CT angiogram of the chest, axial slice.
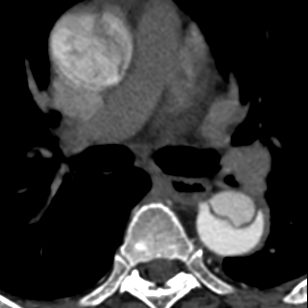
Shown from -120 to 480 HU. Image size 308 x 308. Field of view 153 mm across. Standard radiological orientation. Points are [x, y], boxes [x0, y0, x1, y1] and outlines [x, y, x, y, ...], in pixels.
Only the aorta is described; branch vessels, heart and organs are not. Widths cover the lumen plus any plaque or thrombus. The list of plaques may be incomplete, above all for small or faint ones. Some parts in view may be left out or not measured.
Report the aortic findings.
Ascending aorta outline [104, 13, 111, 13, 117, 17, 127, 29, 131, 37, 131, 55, 122, 78, 116, 84, 104, 88, 98, 95, 93, 95, 58, 74, 51, 54, 51, 34, 55, 26, 67, 15, 100, 16]: dissected, with a true and a false lumen, measuring 41 by 40 mm. True lumen: outline [104, 13, 111, 13, 117, 17, 131, 37, 130, 61, 122, 75, 121, 66, 124, 62, 121, 61, 119, 65, 116, 63, 113, 47, 117, 43, 109, 36, 102, 24, 101, 19], along the left anterior wall, near 210 HU. False lumen: outline [67, 15, 94, 15, 95, 23, 104, 29, 99, 35, 106, 40, 110, 38, 114, 42, 112, 47, 114, 60, 122, 78, 96, 95, 65, 80, 56, 71, 58, 66, 51, 54, 51, 34, 55, 26], near 260 HU.
Descending aorta outline [226, 190, 252, 194, 268, 210, 270, 217, 268, 236, 252, 252, 222, 256, 208, 249, 198, 236, 196, 227, 198, 204]: dissected, with a true and a false lumen, 38 x 33 mm. True lumen: outline [226, 190, 243, 193, 253, 201, 254, 214, 249, 222, 235, 226, 212, 210, 209, 204, 212, 196], on the anterior side, near 290 HU. False lumen: [220, 236], along the right posterior wall, about 380 HU. Non-calcified plaque or thrombus: [258, 204], along the left wall, about 70 HU.
The ascending aorta is involved: Stanford type A.